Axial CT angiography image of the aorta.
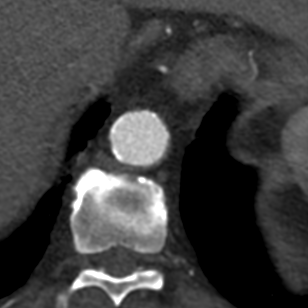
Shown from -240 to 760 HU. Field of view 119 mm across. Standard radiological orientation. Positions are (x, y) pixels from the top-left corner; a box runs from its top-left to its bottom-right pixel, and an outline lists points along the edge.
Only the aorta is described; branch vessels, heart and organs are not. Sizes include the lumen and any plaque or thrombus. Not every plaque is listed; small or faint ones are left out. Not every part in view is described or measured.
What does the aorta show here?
Aorta: (110, 109)-(168, 165)
- finding: single lumen, without aneurysm or stenosis
- size: about 23 mm across
- calcified plaque: (118, 156), along the right wall